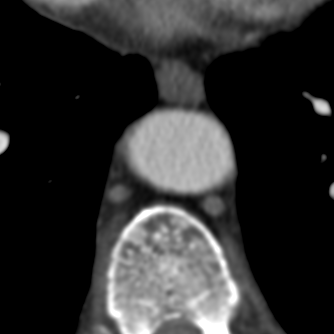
Transverse CT angiogram image through the chest.
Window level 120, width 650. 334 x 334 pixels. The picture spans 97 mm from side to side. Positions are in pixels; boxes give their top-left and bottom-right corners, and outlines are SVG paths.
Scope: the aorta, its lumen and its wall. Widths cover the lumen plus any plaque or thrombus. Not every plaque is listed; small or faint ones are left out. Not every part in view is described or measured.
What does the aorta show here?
[{"segment": "descending aorta", "location": "x1=121 y1=113 x2=230 y2=190", "finding": "not aneurysmal, dissected or narrowed", "size": "about 23 mm wide, cut at a slant", "patent lumen": "near 240 HU", "non-calcified wall material": "outline M132 126L137 129L129 139L131 163L127 164L121 155V141Z, on the right side"}]